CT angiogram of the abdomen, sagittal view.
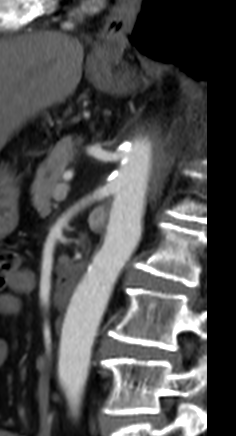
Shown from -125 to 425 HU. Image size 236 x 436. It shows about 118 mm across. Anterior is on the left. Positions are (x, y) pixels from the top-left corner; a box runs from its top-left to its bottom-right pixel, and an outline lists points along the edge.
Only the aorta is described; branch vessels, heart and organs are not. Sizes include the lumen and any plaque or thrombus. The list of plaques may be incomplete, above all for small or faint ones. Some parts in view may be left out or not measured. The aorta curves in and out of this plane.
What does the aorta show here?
Abdominal aorta outline (125, 141) (149, 143) (140, 234) (111, 284) (90, 344) (87, 375) (79, 390) (67, 390) (58, 380) (64, 321) (74, 293) (91, 265) (99, 236) (107, 235) (115, 199) (115, 194) (110, 192) (110, 176) (123, 162) (112, 156) (119, 152): no aneurysm, dissection or stenosis, only partly in this plane. Non-calcified wall material: (101, 242). Calcified plaque: (113, 175); (125, 146).